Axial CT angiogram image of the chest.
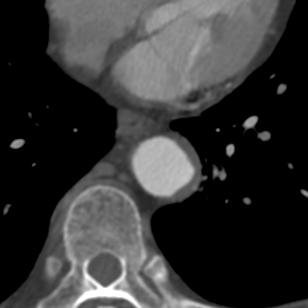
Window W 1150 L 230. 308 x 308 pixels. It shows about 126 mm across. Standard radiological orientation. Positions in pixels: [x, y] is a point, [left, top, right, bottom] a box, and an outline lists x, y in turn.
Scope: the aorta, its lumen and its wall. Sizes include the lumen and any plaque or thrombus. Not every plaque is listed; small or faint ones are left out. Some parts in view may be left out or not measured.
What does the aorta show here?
Descending thoracic aorta outline [153, 139, 172, 142, 190, 165, 190, 177, 170, 194, 155, 194, 147, 189, 135, 170, 135, 157, 139, 150]: not aneurysmal, dissected or narrowed, about 22 mm across.